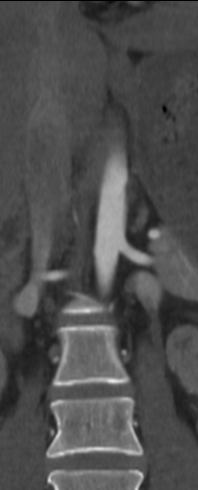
CT angiogram of the abdomen, coronal view.
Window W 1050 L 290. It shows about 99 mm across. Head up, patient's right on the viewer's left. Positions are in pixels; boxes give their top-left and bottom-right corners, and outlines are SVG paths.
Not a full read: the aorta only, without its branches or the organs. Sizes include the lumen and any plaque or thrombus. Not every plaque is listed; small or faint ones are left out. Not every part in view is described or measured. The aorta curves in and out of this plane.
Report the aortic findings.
Abdominal aorta outline M115 157L123 158L127 174L124 186V239L127 245L125 251L117 255L107 288H102L98 280L94 249L101 186L106 167Z: normal, up to about 14 mm wide on this picture.